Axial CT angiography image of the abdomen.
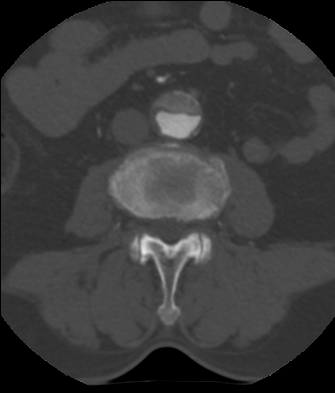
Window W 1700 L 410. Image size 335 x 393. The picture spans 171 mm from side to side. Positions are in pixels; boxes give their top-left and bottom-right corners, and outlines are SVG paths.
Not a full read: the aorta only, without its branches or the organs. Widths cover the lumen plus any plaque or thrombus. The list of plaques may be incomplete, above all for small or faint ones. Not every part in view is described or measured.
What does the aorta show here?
Abdominal aorta x1=151 y1=90 x2=201 y2=138: dissection, diameter about 26 mm. True lumen: outline M159 111L198 115L199 121L187 137H171L163 134L157 125L156 114Z, along the posterior wall, near 630 HU. False lumen: (x=182, y=101), on the anterior side, about 160 HU.